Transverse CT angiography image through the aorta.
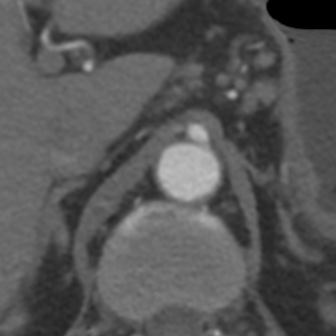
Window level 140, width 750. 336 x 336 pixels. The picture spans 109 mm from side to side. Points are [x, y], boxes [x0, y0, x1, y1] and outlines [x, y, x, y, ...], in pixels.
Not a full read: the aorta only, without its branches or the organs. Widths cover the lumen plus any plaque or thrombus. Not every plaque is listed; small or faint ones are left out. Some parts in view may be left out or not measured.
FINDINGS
Aorta [153, 133, 224, 206]: single lumen, without aneurysm or stenosis, diameter about 24 mm.
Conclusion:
No aneurysm, dissection or stenosis here.